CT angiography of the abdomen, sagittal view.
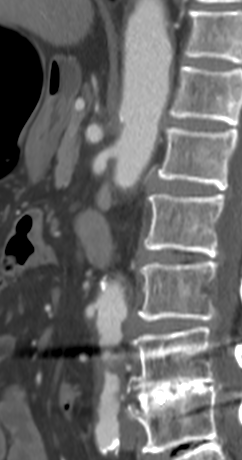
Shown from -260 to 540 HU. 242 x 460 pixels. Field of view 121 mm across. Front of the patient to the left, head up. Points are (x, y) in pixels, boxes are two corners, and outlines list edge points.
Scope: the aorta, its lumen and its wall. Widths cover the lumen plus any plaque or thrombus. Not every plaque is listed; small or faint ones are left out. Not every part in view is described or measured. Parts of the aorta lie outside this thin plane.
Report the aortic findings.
Aorta from the descending thoracic part to the diaphragm (103, 0)-(175, 179): single lumen, without aneurysm or stenosis, greatest width here about 26 mm. Non-calcified plaque or thrombus: (121, 70); outline (129, 0) (139, 0) (133, 14) (124, 24) (123, 18) (126, 16) (126, 5); outline (165, 15) (172, 22) (172, 31) (175, 33) (172, 43) (166, 33) (165, 27) (168, 23) (164, 19).
Abdominal aorta (89, 272)-(135, 421): narrowed lumen (stenosis), greatest width here about 20 mm. Patent lumen: outline (106, 372) (117, 377) (118, 409) (114, 415) (114, 421) (99, 420) (98, 410) (101, 405); outline (109, 282) (117, 282) (121, 287) (126, 316) (120, 322) (121, 338) (116, 344) (104, 346) (99, 343) (101, 335) (97, 326) (97, 302) (101, 292) (106, 291). Non-calcified plaque or thrombus: outline (94, 290) (100, 293) (95, 304) (96, 326) (100, 335) (97, 343) (89, 338) (89, 312) (93, 305) (91, 298); outline (100, 345) (104, 347) (115, 345) (116, 354) (124, 356) (125, 379) (122, 382) (125, 406) (123, 411) (119, 410) (117, 399) (118, 377) (109, 371) (104, 372) (100, 405) (97, 411) (93, 410) (91, 400) (95, 389) (94, 356) (99, 353); outline (112, 272) (124, 275) (132, 290) (130, 295) (134, 311) (129, 320) (129, 339) (124, 344) (118, 342) (122, 338) (121, 322) (127, 316) (127, 307) (122, 287) (117, 281) (107, 280) (107, 276). Wall calcification: (103, 286).